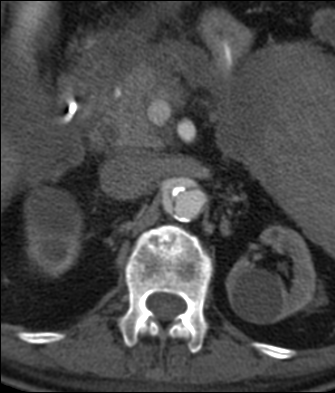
Transverse CT angiogram image through the aorta.
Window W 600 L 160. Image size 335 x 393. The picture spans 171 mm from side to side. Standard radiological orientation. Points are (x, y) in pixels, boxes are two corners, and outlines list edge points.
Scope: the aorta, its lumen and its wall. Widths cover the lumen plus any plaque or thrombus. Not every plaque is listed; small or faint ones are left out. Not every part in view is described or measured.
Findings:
Aorta (162, 178)-(205, 222): dissected, with a true and a false lumen, measuring 24 by 20 mm. True lumen: outline (190, 190) (199, 190) (205, 196) (205, 201) (194, 216) (186, 216) (176, 206) (178, 195) (186, 191) (188, 193), along the left posterior wall, about 250 HU. False lumen: (167, 185), along the right anterior wall, near 230 HU. Calcified plaque: (176, 190), along the anterior wall; (183, 219), along the posterior wall.
Summary:
Dissection of the aorta. Aortic wall calcification.